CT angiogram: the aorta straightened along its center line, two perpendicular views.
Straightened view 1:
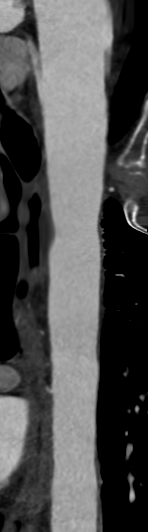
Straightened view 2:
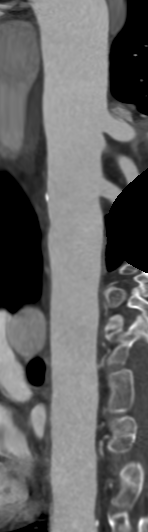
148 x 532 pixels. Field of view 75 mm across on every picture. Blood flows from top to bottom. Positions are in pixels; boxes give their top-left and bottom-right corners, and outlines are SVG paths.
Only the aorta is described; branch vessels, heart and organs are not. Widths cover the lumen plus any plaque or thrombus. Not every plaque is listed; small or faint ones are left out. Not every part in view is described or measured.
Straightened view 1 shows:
Aorta from the ascending part to the descending thoracic part x1=33 y1=0 x2=112 y2=531: borderline in width in the ascending part, below aneurysm size; no dissection or stenosis, greatest width here about 37 mm.
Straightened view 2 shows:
Aorta from the ascending part to the descending thoracic part x1=29 y1=0 x2=116 y2=531: single lumen, without dissection or stenosis; this cut does not show the true width, greatest width here about 34 mm. Wall calcification: (x=47, y=197); (x=96, y=523).
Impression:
Borderline calibre of the proximal ascending aorta. Atherosclerosis, with calcified plaque.